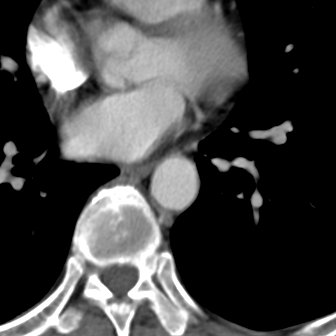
CT angiogram of the chest, axial slice.
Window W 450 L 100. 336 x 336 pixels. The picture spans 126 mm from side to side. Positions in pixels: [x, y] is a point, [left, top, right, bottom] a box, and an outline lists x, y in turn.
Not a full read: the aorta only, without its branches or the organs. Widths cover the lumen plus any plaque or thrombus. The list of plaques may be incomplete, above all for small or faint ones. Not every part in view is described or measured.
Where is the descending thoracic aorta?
[152, 156, 196, 213].
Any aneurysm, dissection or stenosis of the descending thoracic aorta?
Single lumen, without aneurysm or stenosis.
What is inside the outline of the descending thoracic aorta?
Contrast-filled lumen: near 210 HU.
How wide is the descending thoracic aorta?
Short axis about 17 mm (oblique cut).